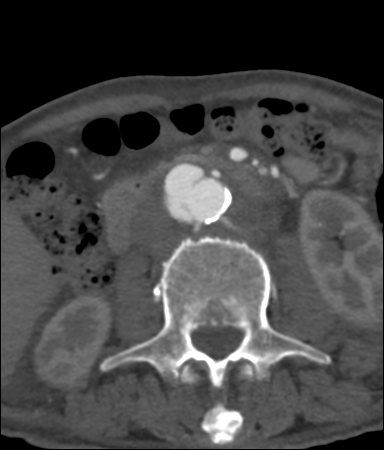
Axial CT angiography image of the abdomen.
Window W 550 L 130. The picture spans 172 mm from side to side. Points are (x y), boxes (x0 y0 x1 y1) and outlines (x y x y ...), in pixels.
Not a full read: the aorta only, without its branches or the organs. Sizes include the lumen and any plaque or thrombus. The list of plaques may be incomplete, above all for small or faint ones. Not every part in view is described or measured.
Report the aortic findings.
Abdominal aorta (165 164 231 222): dissection, with two lumens, 31 x 25 mm. True lumen: outline (202 178 214 179 220 184 217 188 222 193 222 200 214 213 207 215 204 221 197 222 198 218 195 215 194 219 190 219 186 212 186 197 191 187), on the left posterior side, near 290 HU. False lumen: outline (181 164 200 168 203 173 203 176 189 188 185 197 185 212 188 219 176 218 170 212 165 191 167 175), along the right wall, near 280 HU. Calcified plaque: (228 198), along the left posterior wall.